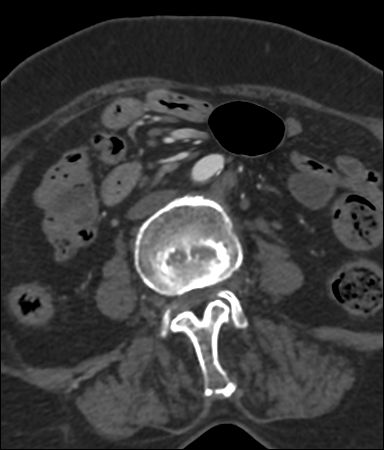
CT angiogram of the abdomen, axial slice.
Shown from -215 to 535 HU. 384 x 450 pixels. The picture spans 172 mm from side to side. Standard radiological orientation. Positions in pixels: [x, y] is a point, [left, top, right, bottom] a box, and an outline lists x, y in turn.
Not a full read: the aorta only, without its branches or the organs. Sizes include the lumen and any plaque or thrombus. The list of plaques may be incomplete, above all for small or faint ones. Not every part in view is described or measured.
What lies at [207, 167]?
Lumen of the abdominal aorta.
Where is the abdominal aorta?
[194, 155, 222, 179].
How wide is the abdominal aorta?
Short axis about 9 mm, close to where it divides.
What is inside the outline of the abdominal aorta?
Lumen: near 310 HU.
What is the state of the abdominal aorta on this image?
Without aneurysm or stenosis.